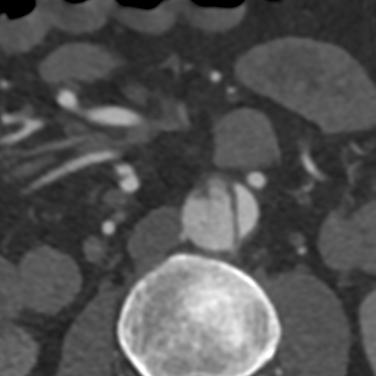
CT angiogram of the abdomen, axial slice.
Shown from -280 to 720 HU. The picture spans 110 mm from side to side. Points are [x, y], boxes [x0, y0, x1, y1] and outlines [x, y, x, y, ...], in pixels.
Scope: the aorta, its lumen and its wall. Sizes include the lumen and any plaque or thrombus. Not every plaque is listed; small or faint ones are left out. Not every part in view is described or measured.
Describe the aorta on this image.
Abdominal aorta outline [214, 174, 240, 179, 256, 202, 256, 224, 231, 249, 205, 249, 184, 233, 182, 211, 188, 196, 200, 181]: dissection, measuring 23 by 21 mm. True lumen: outline [235, 183, 245, 186, 256, 202, 256, 224, 242, 238, 237, 237, 233, 217, 237, 214], along the left wall, near 400 HU. False lumen: outline [213, 184, 222, 186, 231, 200, 236, 232, 231, 249, 205, 249, 184, 233, 182, 211, 186, 200, 190, 196, 208, 199], on the right posterior side, near 330 HU. Non-calcified wall material: [202, 190], on the right anterior side; [228, 181], on the anterior side.